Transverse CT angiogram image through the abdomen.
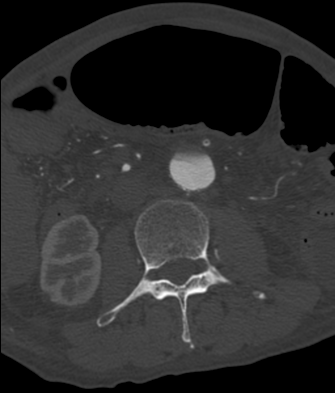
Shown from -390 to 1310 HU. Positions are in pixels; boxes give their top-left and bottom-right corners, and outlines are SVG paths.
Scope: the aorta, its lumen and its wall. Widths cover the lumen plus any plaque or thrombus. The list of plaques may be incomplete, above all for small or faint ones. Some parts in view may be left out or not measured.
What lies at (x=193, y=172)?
Patent lumen of the abdominal aorta.
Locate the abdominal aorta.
x1=169 y1=147 x2=214 y2=192.
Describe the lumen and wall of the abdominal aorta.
Patent lumen: about 640 HU.
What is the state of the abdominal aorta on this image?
No dissection or stenosis seen.